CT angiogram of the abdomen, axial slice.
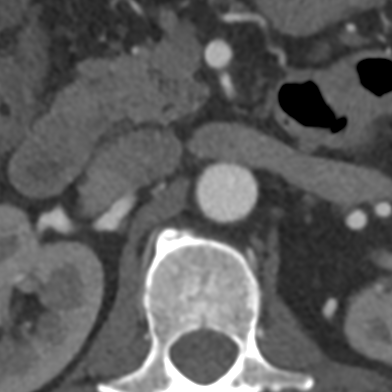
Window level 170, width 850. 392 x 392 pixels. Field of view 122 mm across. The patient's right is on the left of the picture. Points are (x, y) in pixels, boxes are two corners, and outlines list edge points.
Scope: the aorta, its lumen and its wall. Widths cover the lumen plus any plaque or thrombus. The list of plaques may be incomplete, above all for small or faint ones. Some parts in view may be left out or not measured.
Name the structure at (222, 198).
Contrast-filled lumen of the abdominal aorta.
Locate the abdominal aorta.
Outline (214, 165) (239, 165) (252, 176) (256, 197) (243, 215) (216, 219) (201, 208) (199, 182).
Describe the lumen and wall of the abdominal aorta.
Contrast-filled lumen: near 330 HU.
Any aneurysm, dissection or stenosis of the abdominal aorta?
Not aneurysmal, dissected or narrowed.
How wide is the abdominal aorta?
19 x 17 mm.